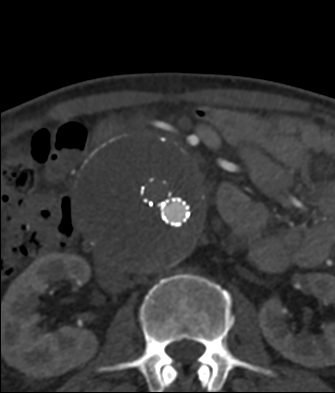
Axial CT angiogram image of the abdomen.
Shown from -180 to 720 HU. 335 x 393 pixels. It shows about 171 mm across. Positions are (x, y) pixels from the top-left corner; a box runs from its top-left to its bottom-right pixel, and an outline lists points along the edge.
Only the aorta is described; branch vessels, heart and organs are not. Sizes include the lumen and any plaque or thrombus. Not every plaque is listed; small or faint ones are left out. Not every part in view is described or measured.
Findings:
Abdominal aorta (72, 131)-(207, 273): aneurysmal dilatation, 73 x 70 mm. Patent lumen: (172, 212), on the left side. Non-calcified wall material: (115, 220), near 30 HU. A stent is in place; its struts show as bright spots around the lumen.
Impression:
Aneurysm of the abdominal aorta. Non-calcified plaque or thrombus.